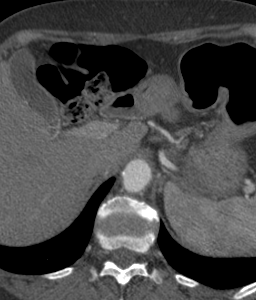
Axial CT angiogram image of the aorta.
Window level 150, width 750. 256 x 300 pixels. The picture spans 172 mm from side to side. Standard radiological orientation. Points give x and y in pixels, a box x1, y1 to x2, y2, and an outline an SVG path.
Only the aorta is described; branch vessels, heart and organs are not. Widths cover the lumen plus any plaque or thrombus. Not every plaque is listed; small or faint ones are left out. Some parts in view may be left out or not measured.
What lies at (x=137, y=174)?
Lumen of the aorta.
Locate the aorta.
x1=121 y1=160 x2=150 y2=191.
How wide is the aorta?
Measuring 22 by 18 mm.
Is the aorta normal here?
Single lumen, without aneurysm or stenosis.
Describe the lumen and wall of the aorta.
Lumen: near 290 HU. Calcified plaque: (x=124, y=173), along the right wall.